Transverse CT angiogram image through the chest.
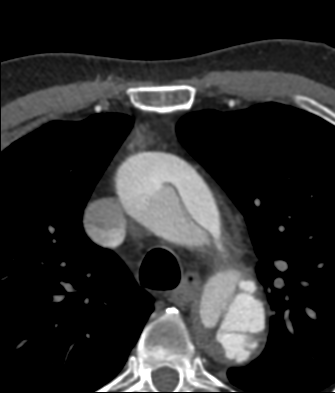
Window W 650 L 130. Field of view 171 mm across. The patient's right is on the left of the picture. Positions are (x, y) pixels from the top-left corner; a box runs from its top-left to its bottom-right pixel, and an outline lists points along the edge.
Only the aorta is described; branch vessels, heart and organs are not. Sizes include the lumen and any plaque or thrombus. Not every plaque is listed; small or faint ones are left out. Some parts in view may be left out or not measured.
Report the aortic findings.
Ascending aorta: (117, 153)-(219, 244)
- finding: dissection, with two lumens
- size: about 38 mm wide, cut at a slant
- true lumen: outline (162, 186) (168, 186) (173, 190) (180, 209) (184, 212) (182, 215) (189, 219) (188, 222) (191, 221) (205, 232) (206, 240) (201, 244) (180, 243) (157, 235) (124, 208) (122, 199) (137, 206) (147, 202), on the posterior side, near 230 HU
- false lumen: outline (139, 153) (162, 153) (176, 157) (201, 178) (218, 211) (219, 237) (216, 240) (204, 228) (202, 222) (191, 214) (183, 203) (177, 186) (169, 181) (164, 181) (152, 197) (137, 205) (126, 201) (118, 194) (119, 169) (131, 157), on the anterior side, about 280 HU
Descending thoracic aorta: (190, 271)-(264, 362)
- finding: dissection, with two lumens
- size: short axis about 38 mm (oblique cut)
- true lumen: outline (219, 272) (225, 272) (229, 276) (227, 281) (236, 284) (233, 291) (235, 297) (227, 303) (229, 306) (224, 308) (213, 326) (205, 326) (199, 312) (204, 286), on the right anterior side, about 240 HU
- false lumen: (246, 315), along the left wall, near 330 HU
- non-calcified wall material: outline (199, 296) (201, 297) (199, 317) (206, 328) (212, 328) (220, 320) (219, 317) (221, 315) (223, 317) (219, 321) (215, 339) (222, 346) (224, 356) (229, 359) (228, 362) (207, 351) (191, 329) (190, 309), along the right posterior wall; outline (262, 330) (264, 331) (264, 342) (260, 350) (250, 357) (252, 350) (258, 345) (251, 335), on the left posterior side
Stanford type A dissection, since it involves the ascending aorta.